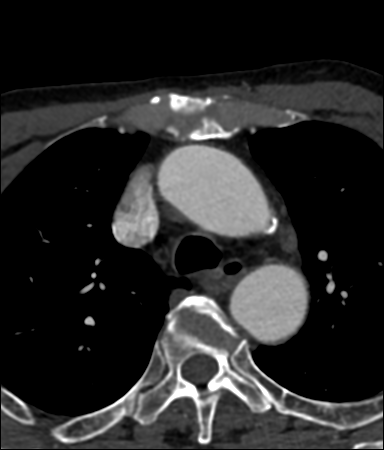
Transverse CT angiogram image through the chest.
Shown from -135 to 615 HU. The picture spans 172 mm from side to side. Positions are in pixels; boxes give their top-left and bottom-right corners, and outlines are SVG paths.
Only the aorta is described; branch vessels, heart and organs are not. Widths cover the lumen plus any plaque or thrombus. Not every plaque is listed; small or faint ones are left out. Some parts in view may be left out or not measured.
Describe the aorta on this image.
[{"segment": "ascending aorta", "location": "x1=158 y1=146 x2=278 y2=236", "finding": "no aneurysm, dissection or stenosis", "size": "cut lengthwise, about 34 mm wide", "wall calcification": "(x=272, y=229)"},
{"segment": "descending thoracic aorta", "location": "x1=231 y1=266 x2=306 y2=341", "finding": "mild dilatation", "size": "diameter about 34 mm"}]